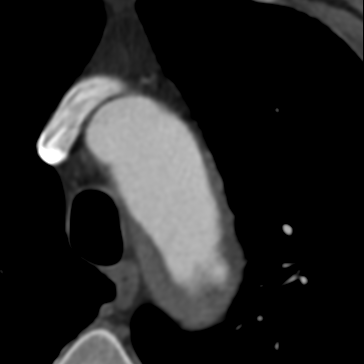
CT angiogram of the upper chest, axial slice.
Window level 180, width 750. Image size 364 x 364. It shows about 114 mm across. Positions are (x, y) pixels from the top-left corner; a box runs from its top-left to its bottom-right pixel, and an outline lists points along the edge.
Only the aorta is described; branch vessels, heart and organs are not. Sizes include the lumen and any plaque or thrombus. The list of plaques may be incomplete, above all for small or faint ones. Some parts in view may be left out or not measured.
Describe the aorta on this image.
Aortic arch: (88, 96)-(241, 329)
- finding: non-enhancing thickening of the wall
- size: seen along its length, about 31 mm in width
- patent lumen: outline (127, 96) (148, 98) (174, 115) (196, 142) (215, 199) (220, 228) (215, 249) (226, 266) (222, 281) (206, 279) (191, 290) (173, 278) (158, 246) (128, 210) (111, 167) (88, 146) (88, 126) (94, 114) (112, 100), 70% of the cross-section, near 320 HU
- wall thickening: outline (204, 154) (220, 176) (241, 268) (226, 309) (207, 326) (187, 329) (143, 283) (126, 214) (153, 240) (179, 285) (193, 291) (206, 280) (222, 282) (227, 266) (216, 248) (221, 228)